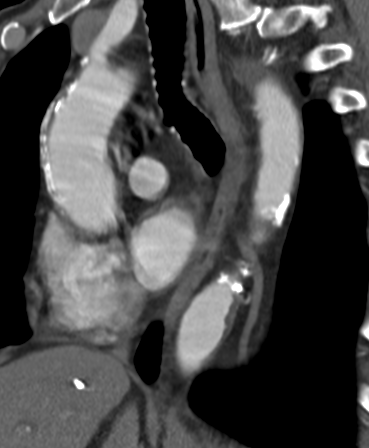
CT angiogram, oblique sagittal view along the aortic arch.
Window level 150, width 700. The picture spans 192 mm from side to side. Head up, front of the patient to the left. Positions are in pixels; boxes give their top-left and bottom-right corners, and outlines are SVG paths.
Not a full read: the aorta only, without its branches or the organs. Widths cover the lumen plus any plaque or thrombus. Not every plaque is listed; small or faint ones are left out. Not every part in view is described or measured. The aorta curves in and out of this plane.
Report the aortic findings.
Ascending aorta x1=41 y1=56 x2=129 y2=230: not aneurysmal, dissected or narrowed, up to about 34 mm wide on this picture. Calcified plaque: (x=58, y=105); (x=72, y=87); (x=85, y=60).
Descending aorta outline M250 73L269 76L289 100L301 166L293 170L283 218L269 233L257 235L261 252L249 259L242 254L252 247V194L261 170L255 153L263 151L256 107L263 83L250 82Z: no aneurysm, dissection or stenosis, cut off-center by this plane. Contrast-filled lumen: outline M266 82L289 100L295 113L298 153L290 163L294 169L289 191L278 196L280 202L277 206L259 212L255 196L263 166V119L256 106L259 88Z. Non-calcified plaque or thrombus: (x=252, y=253); (x=260, y=225); (x=262, y=79). Calcified plaque: (x=283, y=206).
Descending aorta outline M240 261L248 264L250 277L240 278L243 288L237 299L241 303L235 305L238 313L233 332L223 342H216L195 366L186 368L172 355V333L181 330L182 307L223 273H238Z: no aneurysm, dissection or stenosis, greatest width here about 26 mm. Contrast-filled lumen: outline M224 282L229 285L232 301L223 318L221 335L212 349L195 366H185L178 356L179 334L184 314L196 297L205 292L213 283L220 285Z. Non-calcified plaque or thrombus: (x=175, y=338); (x=189, y=303); outline M233 293L239 295L238 303L235 305L238 309L235 314L237 322L229 336L220 342L224 318L233 301Z. Calcified plaque: (x=238, y=288); (x=245, y=272).